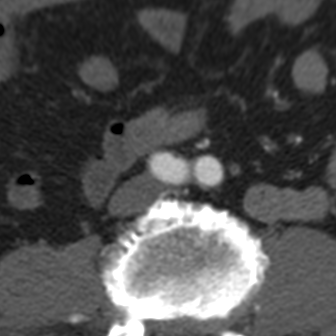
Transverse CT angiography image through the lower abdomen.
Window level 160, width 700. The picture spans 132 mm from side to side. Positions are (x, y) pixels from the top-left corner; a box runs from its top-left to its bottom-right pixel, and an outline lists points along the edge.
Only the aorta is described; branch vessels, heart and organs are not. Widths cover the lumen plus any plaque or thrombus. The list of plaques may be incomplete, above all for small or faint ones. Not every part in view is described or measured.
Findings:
Right iliac artery (152, 154)-(185, 180): no aneurysm, dissection or stenosis, about 10 mm wide, cut at a slant.
Left iliac artery (197, 159)-(219, 183): single lumen, without aneurysm or stenosis, about 9 mm wide, cut at a slant.
Conclusion:
No aneurysm, dissection or stenosis here.